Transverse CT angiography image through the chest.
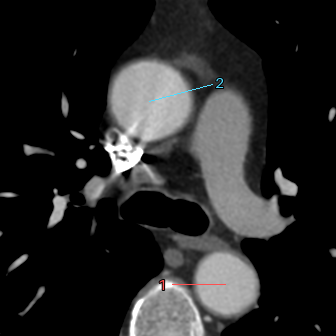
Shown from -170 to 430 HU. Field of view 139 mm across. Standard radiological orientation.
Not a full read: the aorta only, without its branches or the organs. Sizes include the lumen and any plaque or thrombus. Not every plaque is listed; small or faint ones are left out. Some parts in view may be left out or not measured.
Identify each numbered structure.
1. Contrast-filled lumen of the descending thoracic aorta.
2. Contrast-filled lumen of the ascending aorta.
No aneurysm, dissection or stenosis here.